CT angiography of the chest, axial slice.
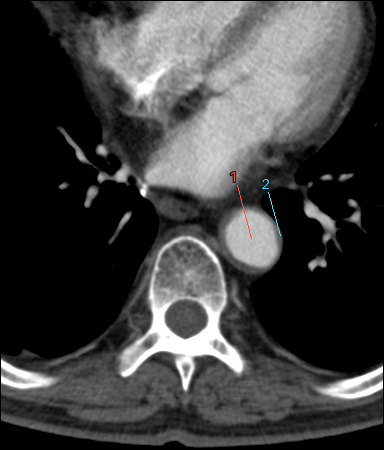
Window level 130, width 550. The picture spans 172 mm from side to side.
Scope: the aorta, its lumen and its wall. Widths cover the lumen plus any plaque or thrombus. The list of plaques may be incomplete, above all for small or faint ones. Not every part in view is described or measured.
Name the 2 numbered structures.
1. Lumen of the descending aorta.
2. Non-calcified wall material in the descending aorta.
No aneurysm, dissection or stenosis here. Atherosclerosis, with non-calcified plaque or thrombus.